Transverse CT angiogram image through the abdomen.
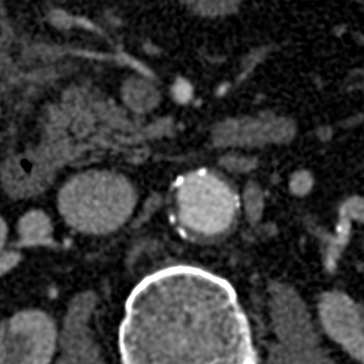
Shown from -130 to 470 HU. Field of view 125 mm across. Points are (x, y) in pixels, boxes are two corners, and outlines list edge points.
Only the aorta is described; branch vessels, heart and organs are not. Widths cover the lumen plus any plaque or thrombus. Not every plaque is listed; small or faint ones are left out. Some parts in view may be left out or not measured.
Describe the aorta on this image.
Abdominal aorta (167, 169)-(242, 244): mild dilatation, diameter about 26 mm. Lumen: outline (191, 173) (201, 177) (213, 175) (229, 189) (232, 215) (229, 224) (221, 230) (205, 233) (179, 218) (179, 186), near 270 HU. Non-calcified wall material: outline (173, 189) (178, 190) (178, 218) (182, 227) (174, 227) (167, 212) (169, 193), on the right side; outline (228, 226) (233, 226) (234, 230) (219, 242) (199, 244) (184, 237) (186, 227) (207, 235), on the posterior side; (227, 181), on the left anterior side. Wall calcification: (179, 180), along the right anterior wall; (182, 232), on the right posterior side.